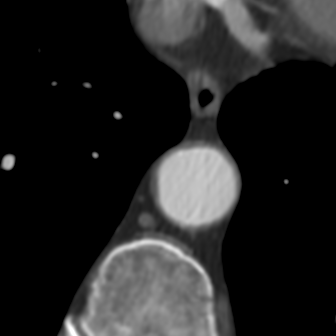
CT angiography of the chest, axial slice.
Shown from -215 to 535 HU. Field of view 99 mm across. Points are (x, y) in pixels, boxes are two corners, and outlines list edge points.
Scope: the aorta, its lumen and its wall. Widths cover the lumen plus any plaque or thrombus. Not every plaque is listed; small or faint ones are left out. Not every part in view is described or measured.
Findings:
Descending aorta outline (189, 148) (217, 150) (231, 166) (236, 180) (236, 195) (229, 207) (205, 224) (176, 221) (160, 203) (160, 166) (174, 152): no aneurysm, dissection or stenosis, about 23 mm across. Patent lumen: near 350 HU.
Summary:
No aneurysm, dissection or stenosis here.